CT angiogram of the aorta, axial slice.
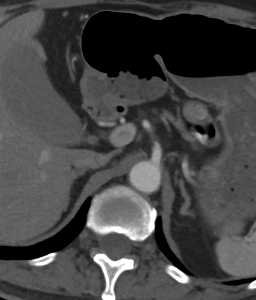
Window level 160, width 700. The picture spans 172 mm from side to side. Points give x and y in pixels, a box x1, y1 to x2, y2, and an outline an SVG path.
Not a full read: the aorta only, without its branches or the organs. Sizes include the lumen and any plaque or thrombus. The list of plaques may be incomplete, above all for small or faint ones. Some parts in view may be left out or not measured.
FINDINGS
Aorta x1=130 y1=162 x2=159 y2=191: not aneurysmal, dissected or narrowed, diameter about 20 mm.
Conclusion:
No aneurysm, dissection or stenosis here.